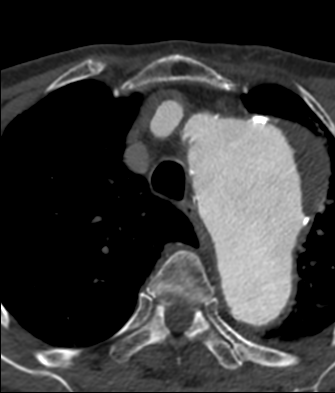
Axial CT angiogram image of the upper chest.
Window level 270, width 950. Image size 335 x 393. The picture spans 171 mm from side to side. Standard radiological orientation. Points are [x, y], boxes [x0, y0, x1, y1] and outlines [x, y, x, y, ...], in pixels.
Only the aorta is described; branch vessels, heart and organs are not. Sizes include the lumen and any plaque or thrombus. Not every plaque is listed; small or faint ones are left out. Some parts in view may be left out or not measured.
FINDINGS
Aortic arch outline [166, 101, 177, 102, 188, 113, 286, 119, 302, 126, 320, 148, 323, 198, 291, 250, 287, 302, 266, 324, 240, 323, 224, 299, 216, 255, 200, 232, 193, 181, 186, 172, 189, 147, 179, 133, 165, 127]: aneurysmal, about 71 mm wide, cut at a slant. Patent lumen: outline [198, 113, 205, 122, 235, 118, 277, 127, 294, 151, 304, 215, 295, 224, 303, 227, 291, 250, 290, 295, 266, 324, 245, 323, 238, 307, 224, 299, 214, 243, 190, 176, 197, 174, 187, 161, 189, 143, 182, 139, 199, 135, 185, 126]. Non-calcified wall material: [206, 236], on the right posterior side; outline [275, 119, 286, 119, 302, 126, 316, 140, 323, 155, 324, 193, 320, 206, 312, 218, 310, 215, 314, 208, 312, 207, 304, 213, 301, 204, 303, 194, 301, 193, 300, 174, 293, 157, 295, 151, 282, 130, 274, 125], on the left anterior side. Wall calcification: [261, 119], along the anterior wall; [306, 220], along the left wall.
Conclusion:
Aneurysm of the aortic arch. Calcified plaque and non-calcified plaque or thrombus.